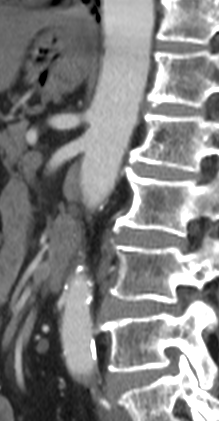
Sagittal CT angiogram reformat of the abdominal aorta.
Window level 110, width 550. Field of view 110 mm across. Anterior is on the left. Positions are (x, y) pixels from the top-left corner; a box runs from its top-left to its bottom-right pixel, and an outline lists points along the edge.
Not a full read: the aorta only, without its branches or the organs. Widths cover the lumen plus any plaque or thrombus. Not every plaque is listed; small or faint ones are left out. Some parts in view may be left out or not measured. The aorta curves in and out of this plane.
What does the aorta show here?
Aorta from the descending thoracic part to the abdominal part outline (100, 0) (153, 0) (154, 18) (149, 67) (138, 104) (137, 122) (119, 162) (116, 186) (103, 199) (101, 208) (89, 208) (79, 183) (84, 155) (79, 146) (87, 130) (87, 111) (96, 93) (105, 53) (100, 37) (103, 22): not aneurysmal, dissected or narrowed, up to about 26 mm wide on this picture.
Abdominal aorta (60, 264)-(98, 375): not aneurysmal, dissected or narrowed, greatest width here about 16 mm. Lumen: outline (80, 272) (83, 272) (86, 277) (87, 280) (84, 282) (91, 291) (84, 302) (88, 305) (90, 314) (91, 338) (88, 347) (94, 359) (94, 365) (92, 370) (85, 374) (73, 373) (69, 369) (60, 330) (65, 311) (67, 281) (73, 274), about 230 HU. Calcified plaque: (66, 287); (80, 268); (88, 300); (93, 348).